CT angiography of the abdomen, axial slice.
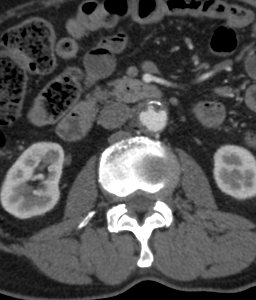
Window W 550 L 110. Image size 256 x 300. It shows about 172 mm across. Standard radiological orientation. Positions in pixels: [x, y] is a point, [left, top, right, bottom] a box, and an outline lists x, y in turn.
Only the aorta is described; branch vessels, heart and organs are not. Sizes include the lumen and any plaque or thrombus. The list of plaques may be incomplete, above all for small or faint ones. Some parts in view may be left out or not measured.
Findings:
Abdominal aorta [139, 101, 166, 133]: thickened wall, lumen only mildly narrowed, measuring 23 by 19 mm. Contrast-filled lumen: outline [150, 105, 155, 112, 157, 113, 163, 110, 166, 113, 164, 126, 156, 131, 153, 131, 143, 124, 139, 117, 140, 113, 145, 112], 65% of the cross-section. Non-calcified wall material: outline [145, 103, 148, 104, 147, 109, 145, 111, 140, 111, 141, 106], on the right anterior side; [156, 109], on the left anterior side.
Impression:
Wall thickening (plaque or thrombus) of the abdominal aorta.